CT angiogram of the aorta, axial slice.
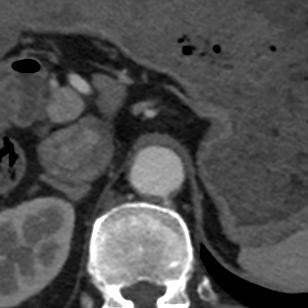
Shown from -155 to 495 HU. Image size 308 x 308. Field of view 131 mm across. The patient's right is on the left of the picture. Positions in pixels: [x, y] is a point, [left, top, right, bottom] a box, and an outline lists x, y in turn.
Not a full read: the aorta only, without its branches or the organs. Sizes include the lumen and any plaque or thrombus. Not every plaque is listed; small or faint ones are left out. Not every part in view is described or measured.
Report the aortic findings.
Aorta: [127, 147, 183, 196]
- finding: no aneurysm, dissection or stenosis
- size: measuring 25 by 21 mm
- non-calcified plaque or thrombus: [176, 191], on the left posterior side